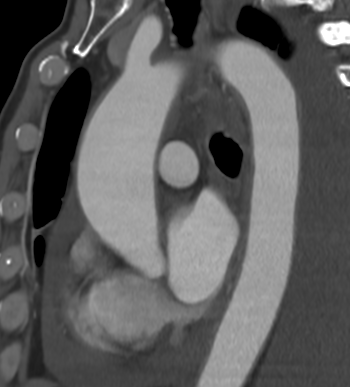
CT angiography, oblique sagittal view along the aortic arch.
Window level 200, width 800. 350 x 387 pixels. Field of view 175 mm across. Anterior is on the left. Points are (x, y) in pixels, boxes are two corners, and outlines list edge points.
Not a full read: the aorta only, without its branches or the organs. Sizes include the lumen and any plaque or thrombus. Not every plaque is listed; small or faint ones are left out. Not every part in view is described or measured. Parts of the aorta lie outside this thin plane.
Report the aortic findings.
Ascending aorta (74, 63)-(185, 230): borderline in width, below aneurysm size; no dissection or stenosis, up to about 37 mm wide on this picture. Non-calcified wall material: (110, 86).
Aorta from the arch to the diaphragm outline (231, 42) (263, 51) (287, 73) (298, 96) (306, 131) (297, 141) (302, 145) (293, 256) (274, 317) (239, 385) (191, 386) (211, 357) (248, 250) (255, 146) (246, 145) (254, 141) (245, 139) (250, 126) (244, 103) (228, 89) (220, 64) (220, 52): not aneurysmal, dissected or narrowed, up to about 26 mm wide on this picture. Non-calcified wall material: outline (200, 366) (204, 367) (204, 372) (199, 379) (198, 386) (191, 386) (194, 376) (200, 372); outline (230, 83) (239, 91) (244, 99) (243, 102) (239, 102) (238, 96) (233, 95) (228, 89); outline (297, 107) (301, 109) (301, 117) (306, 130) (301, 135) (298, 134) (296, 121).